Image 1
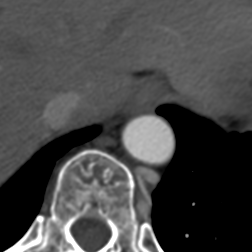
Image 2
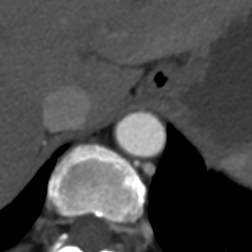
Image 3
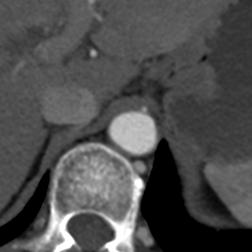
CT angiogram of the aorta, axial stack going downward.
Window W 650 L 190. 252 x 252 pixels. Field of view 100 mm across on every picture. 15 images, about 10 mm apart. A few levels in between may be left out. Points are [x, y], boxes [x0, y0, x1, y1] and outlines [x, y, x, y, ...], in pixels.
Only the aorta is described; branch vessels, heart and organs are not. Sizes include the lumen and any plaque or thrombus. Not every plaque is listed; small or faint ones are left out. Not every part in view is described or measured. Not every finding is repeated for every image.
Image 1. Aorta [124, 117, 172, 161]: single lumen, without aneurysm or stenosis, measuring 20 by 18 mm.
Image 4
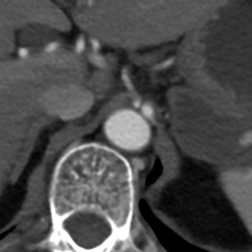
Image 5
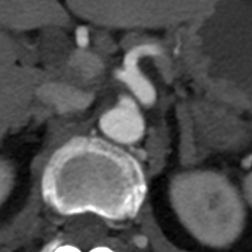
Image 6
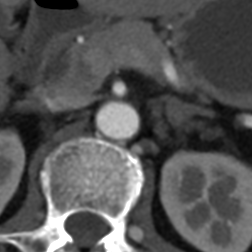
Image 4. Aorta [106, 112, 147, 148]: not aneurysmal, dissected or narrowed, measuring 17 by 14 mm.
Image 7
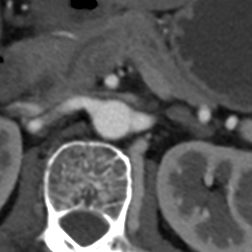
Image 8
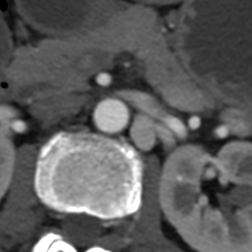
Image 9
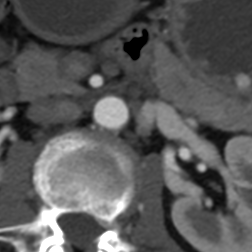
Image 7. Abdominal aorta [94, 102, 132, 136]: no aneurysm, dissection or stenosis, 16 x 14 mm.
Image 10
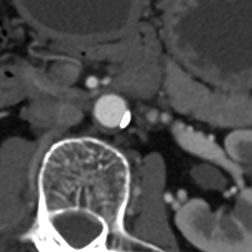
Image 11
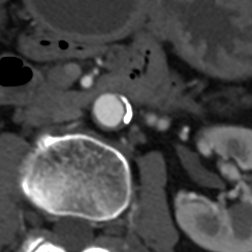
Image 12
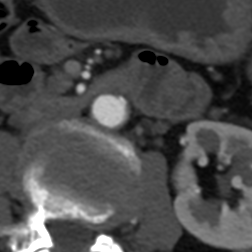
Image 10. Abdominal aorta [96, 96, 130, 133]: no aneurysm, dissection or stenosis, measuring 16 by 14 mm. Contrast-filled lumen: [109, 110]. Non-calcified plaque or thrombus: [110, 130], on the posterior side. Calcified plaque: [126, 119], on the left side.
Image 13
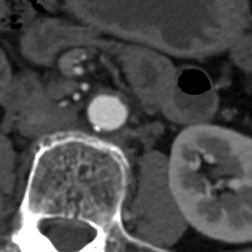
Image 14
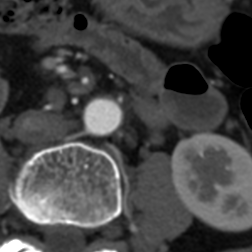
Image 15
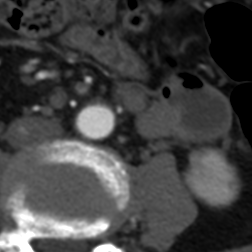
Image 14. Abdominal aorta [85, 100, 118, 133]: no aneurysm, dissection or stenosis, 14 x 14 mm.
Impression:
No aneurysm, dissection or stenosis on these images. Atherosclerosis, with calcified plaque and non-calcified plaque or thrombus.